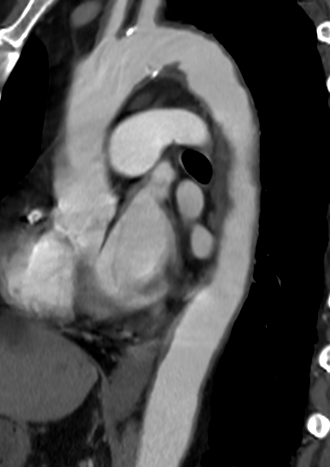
CT angiogram, oblique sagittal view along the aortic arch.
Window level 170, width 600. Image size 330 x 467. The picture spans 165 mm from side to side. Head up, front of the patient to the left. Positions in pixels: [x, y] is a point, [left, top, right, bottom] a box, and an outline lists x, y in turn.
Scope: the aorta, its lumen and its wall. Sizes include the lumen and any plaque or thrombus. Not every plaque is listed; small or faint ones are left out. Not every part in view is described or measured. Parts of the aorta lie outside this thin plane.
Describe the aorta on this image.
Aorta from the ascending part to the diaphragm: [56, 24, 264, 466]
- finding: no dissection or stenosis seen; the true width is hard to judge on this cut
- size: up to about 26 mm wide on this picture
- non-calcified plaque or thrombus: outline [214, 199, 232, 199, 235, 207, 224, 224, 224, 238, 221, 240, 218, 266, 212, 281, 209, 286, 202, 288, 212, 242, 215, 240]; outline [183, 74, 187, 75, 190, 88, 205, 99, 212, 115, 221, 125, 233, 146, 235, 169, 232, 172, 232, 190, 228, 193, 208, 192, 212, 188, 213, 181, 213, 152, 210, 150, 209, 119, 203, 107, 196, 103, 184, 86]; outline [247, 95, 254, 100, 251, 106, 258, 112, 259, 120, 263, 190, 257, 193, 250, 183, 250, 170, 246, 167, 246, 162, 250, 160, 250, 144, 253, 142]
- wall calcification: [130, 31]; [154, 74]